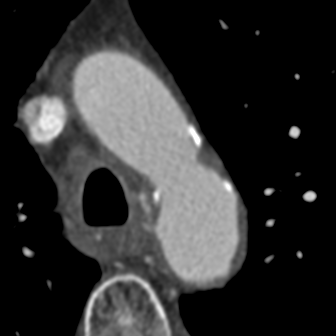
Axial CT angiography image of the upper chest.
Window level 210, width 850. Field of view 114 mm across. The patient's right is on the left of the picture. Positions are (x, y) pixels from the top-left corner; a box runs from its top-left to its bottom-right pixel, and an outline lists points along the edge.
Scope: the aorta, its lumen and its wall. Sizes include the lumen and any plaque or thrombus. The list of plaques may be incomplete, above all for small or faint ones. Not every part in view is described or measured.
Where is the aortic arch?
Outline (97, 53) (127, 55) (143, 65) (193, 123) (214, 166) (232, 184) (244, 214) (244, 260) (231, 276) (206, 286) (187, 286) (160, 264) (154, 252) (156, 222) (142, 202) (142, 172) (99, 137) (83, 117) (75, 99) (77, 69) (85, 59).
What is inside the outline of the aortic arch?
Lumen: about 350 HU. Non-calcified wall material: outline (145, 177) (154, 183) (149, 202) (161, 206) (158, 218) (154, 218) (142, 202); outline (155, 239) (161, 240) (174, 276) (160, 264) (154, 252); outline (236, 203) (240, 203) (244, 214) (244, 260) (228, 276) (229, 261) (239, 238). Wall calcification: (156, 195); (196, 138); (228, 187).
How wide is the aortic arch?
Seen along its length, about 30 mm in width.
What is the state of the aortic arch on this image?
No aneurysm, dissection or stenosis.